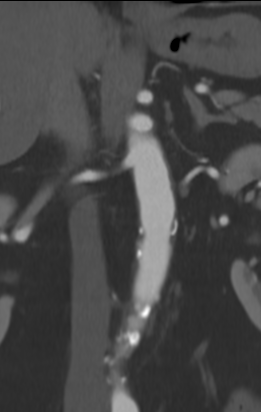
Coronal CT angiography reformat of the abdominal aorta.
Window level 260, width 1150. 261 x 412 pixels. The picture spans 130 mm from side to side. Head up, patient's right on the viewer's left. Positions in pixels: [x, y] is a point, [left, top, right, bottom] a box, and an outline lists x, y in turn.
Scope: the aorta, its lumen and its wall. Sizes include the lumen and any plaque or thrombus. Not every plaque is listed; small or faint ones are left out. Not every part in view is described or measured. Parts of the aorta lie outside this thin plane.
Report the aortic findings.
Abdominal aorta outline [132, 115, 147, 123, 142, 134, 163, 150, 173, 214, 178, 218, 174, 251, 167, 258, 159, 294, 148, 317, 137, 327, 121, 319, 124, 308, 134, 304, 137, 278, 133, 265, 139, 260, 137, 231, 141, 224, 135, 171, 127, 164]: single lumen, without aneurysm or stenosis, up to about 18 mm wide on this picture. Non-calcified wall material: outline [132, 305, 135, 306, 136, 315, 124, 322, 122, 317, 125, 309]; [136, 267]; [172, 238]. Calcified plaque: [139, 253]; [145, 313].